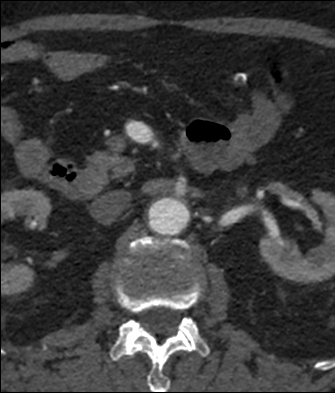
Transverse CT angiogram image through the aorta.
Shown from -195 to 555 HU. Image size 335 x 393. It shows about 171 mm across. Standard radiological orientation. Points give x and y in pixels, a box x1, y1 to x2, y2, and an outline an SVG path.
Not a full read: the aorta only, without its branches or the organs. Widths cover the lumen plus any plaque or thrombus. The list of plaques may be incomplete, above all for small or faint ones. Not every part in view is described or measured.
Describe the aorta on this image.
Aorta outline M164 198L177 200L188 211V220L176 233H161L154 230L149 224V210L156 202Z: single lumen, without aneurysm or stenosis, about 20 mm across. Contrast-filled lumen: near 350 HU.